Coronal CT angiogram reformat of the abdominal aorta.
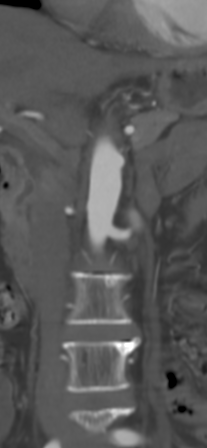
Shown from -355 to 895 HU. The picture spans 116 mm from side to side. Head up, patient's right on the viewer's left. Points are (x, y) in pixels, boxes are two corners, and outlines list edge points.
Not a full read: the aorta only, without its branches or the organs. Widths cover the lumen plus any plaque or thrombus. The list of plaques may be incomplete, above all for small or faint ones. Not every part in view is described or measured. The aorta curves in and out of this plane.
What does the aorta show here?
Abdominal aorta: (86, 137)-(124, 245)
- finding: unremarkable
- size: up to about 17 mm wide on this picture